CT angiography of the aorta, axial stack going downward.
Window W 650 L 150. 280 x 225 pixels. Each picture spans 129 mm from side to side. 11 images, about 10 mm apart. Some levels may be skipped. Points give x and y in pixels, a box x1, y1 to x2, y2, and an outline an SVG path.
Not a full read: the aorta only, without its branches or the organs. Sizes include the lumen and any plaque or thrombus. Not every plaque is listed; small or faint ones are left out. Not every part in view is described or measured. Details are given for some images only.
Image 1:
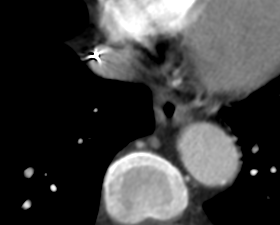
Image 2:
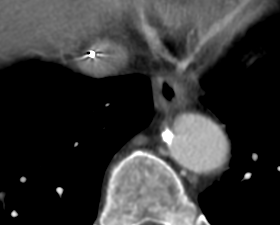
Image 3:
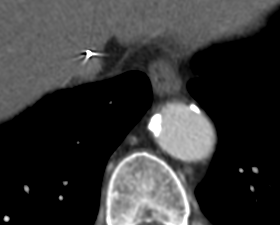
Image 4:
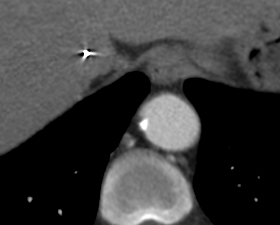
Image 4. Descending aorta x1=139 y1=96 x2=198 y2=148: not aneurysmal, dissected or narrowed, short axis about 24 mm (oblique cut). Wall calcification: (x=143, y=124), on the right side.
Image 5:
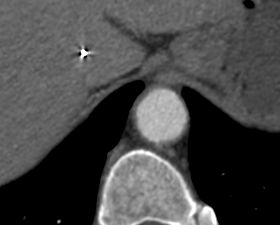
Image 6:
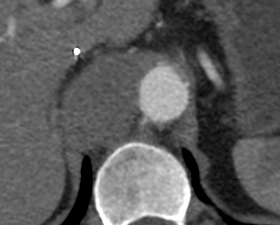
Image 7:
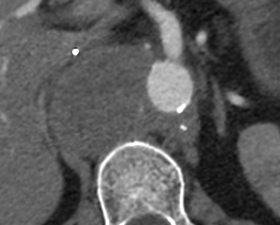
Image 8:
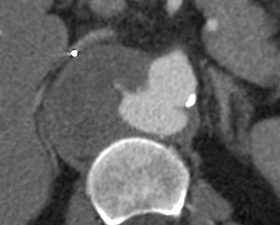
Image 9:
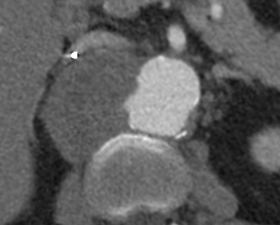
Image 9. Aorta x1=45 y1=51 x2=199 y2=153: aneurysm, 73 x 44 mm. Lumen: (x=172, y=85), along the left wall. Non-calcified wall material: (x=86, y=103), along the right wall.
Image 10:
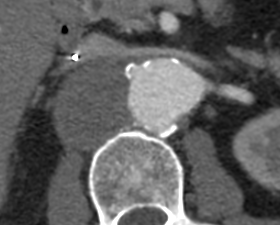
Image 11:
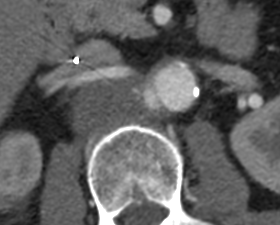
Image 10. Abdominal aorta x1=49 y1=58 x2=202 y2=147: aneurysmal dilatation, long axis about 74 mm. Lumen: (x=162, y=93). Non-calcified wall material: (x=89, y=105). Wall calcification: (x=128, y=68); (x=146, y=64); (x=166, y=133).
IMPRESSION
Aneurysm of the aorta, seen from images 6 to 11, widest on image 7 (short axis about 48 mm). Calcified and non-calcified wall material.